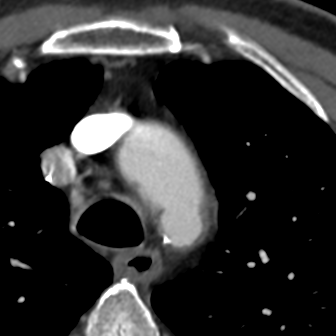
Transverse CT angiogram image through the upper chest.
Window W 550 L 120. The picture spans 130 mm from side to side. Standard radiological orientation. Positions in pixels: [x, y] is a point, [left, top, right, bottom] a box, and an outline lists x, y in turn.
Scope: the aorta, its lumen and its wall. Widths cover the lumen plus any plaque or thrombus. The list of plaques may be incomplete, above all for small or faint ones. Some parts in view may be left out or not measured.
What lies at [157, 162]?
Patent lumen of the aortic arch.
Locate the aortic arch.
[120, 124, 199, 244].
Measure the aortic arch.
Cut lengthwise, about 23 mm wide.
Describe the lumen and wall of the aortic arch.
Patent lumen: about 250 HU. Calcified plaque: [166, 240].
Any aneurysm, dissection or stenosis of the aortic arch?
Not aneurysmal, dissected or narrowed.